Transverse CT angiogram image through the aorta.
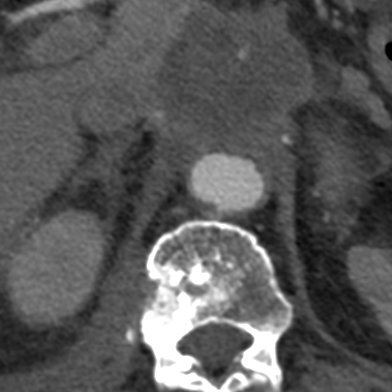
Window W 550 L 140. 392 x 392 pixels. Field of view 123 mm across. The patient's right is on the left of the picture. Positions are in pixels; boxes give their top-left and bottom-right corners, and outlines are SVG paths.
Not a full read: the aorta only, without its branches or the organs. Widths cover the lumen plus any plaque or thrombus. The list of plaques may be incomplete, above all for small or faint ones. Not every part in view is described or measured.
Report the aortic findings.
Aorta outline M210 155L251 161L260 177V196L245 207H219L213 201L202 199L193 188V170Z: no aneurysm, dissection or stenosis, short axis about 16 mm (oblique cut).